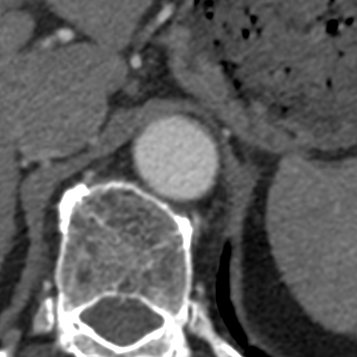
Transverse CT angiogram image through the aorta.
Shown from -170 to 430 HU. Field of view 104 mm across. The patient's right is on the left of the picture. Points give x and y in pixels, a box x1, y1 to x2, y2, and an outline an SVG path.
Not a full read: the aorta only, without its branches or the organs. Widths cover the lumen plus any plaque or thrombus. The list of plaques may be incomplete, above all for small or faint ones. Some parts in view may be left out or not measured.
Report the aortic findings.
Aorta outline M166 115L195 122L214 143L216 167L212 183L195 197L172 195L151 183L137 167V139L154 120Z: not aneurysmal, dissected or narrowed, measuring 26 by 22 mm. Contrast-filled lumen: about 240 HU.